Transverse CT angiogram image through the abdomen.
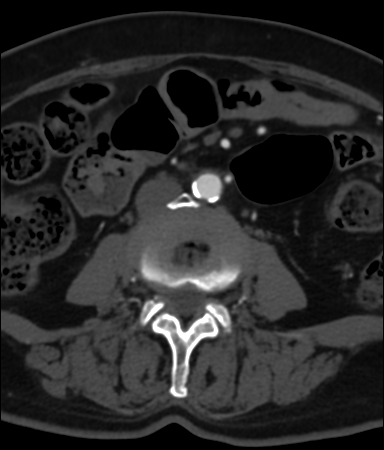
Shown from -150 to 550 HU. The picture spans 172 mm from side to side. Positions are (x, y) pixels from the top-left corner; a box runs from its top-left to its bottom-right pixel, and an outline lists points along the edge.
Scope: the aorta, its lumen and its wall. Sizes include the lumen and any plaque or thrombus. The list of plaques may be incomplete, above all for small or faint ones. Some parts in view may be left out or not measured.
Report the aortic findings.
Abdominal aorta: outline (203, 174) (213, 174) (219, 178) (221, 197) (217, 201) (196, 198) (192, 194) (192, 183)
- finding: no aneurysm, dissection or stenosis
- size: 14 x 12 mm
- lumen: outline (203, 174) (213, 174) (219, 178) (219, 194) (201, 198) (196, 179), about 350 HU
- wall calcification: (196, 193), along the right wall; (213, 199), along the left posterior wall